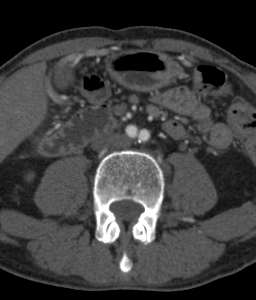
Transverse CT angiography image through the lower abdomen.
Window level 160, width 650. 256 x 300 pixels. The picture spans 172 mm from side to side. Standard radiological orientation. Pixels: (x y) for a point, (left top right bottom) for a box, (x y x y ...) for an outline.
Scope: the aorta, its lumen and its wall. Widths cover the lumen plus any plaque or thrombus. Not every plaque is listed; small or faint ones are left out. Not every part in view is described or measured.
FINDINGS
Right iliac artery (127 126 136 136): no aneurysm, dissection or stenosis, short axis about 7 mm (oblique cut). Contrast-filled lumen: near 300 HU.
Left iliac artery (139 130 148 139): single lumen, without aneurysm or stenosis, 7 x 7 mm. Contrast-filled lumen: about 290 HU.
Summary:
No aneurysm, dissection or stenosis here.